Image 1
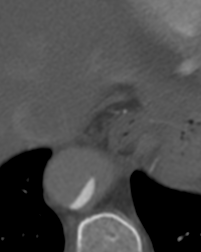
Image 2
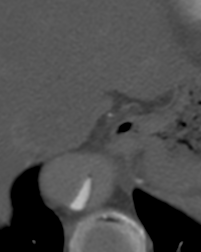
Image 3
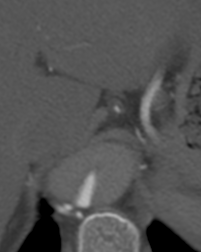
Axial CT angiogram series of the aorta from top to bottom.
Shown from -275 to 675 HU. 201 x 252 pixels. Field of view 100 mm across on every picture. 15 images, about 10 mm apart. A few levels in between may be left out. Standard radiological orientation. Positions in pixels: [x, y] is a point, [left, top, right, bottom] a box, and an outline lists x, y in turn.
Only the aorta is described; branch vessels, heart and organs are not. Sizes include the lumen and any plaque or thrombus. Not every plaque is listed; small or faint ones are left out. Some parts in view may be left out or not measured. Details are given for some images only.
Image 2. Aorta [43, 155, 112, 209]: dissection, 35 x 27 mm. True lumen: [81, 198], on the posterior side. Non-calcified wall material: [61, 179], nearly circumferential.
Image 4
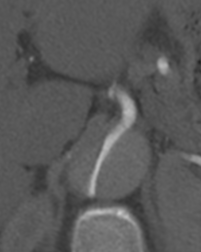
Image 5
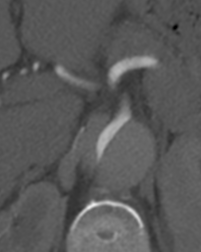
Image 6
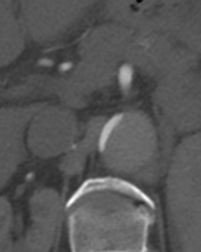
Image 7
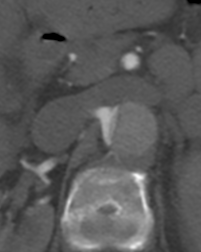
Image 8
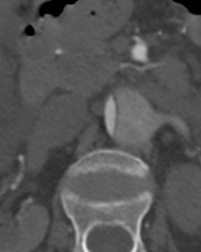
Image 4. Aorta [71, 123, 144, 194]: dissected segment, about 32 mm wide, cut at a slant. True lumen: [116, 135], on the anterior side. Non-calcified wall material: [83, 163], on the right side; [124, 167], along the left wall.
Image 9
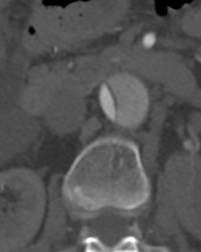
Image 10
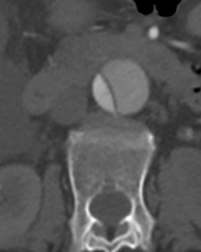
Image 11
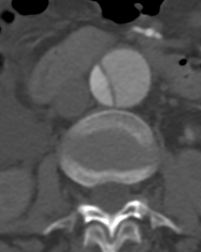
Image 10. Abdominal aorta [93, 61, 147, 112]: dissected, with a true and a false lumen, measuring 28 by 26 mm. True lumen: [102, 95], on the right side. False lumen: [129, 84], on the left side, about 190 HU.
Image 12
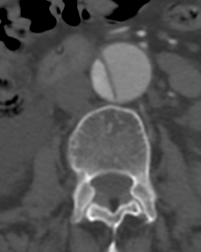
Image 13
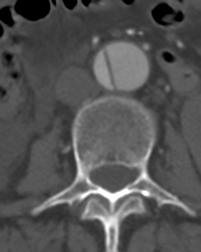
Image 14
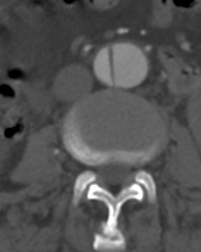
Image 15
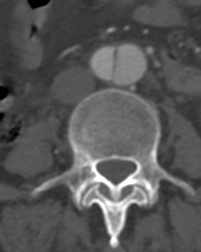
Image 12. Abdominal aorta [91, 43, 149, 101]: dissection, with two lumens, measuring 31 by 29 mm. True lumen: [100, 81], on the right posterior side. False lumen: [129, 69], about 230 HU.
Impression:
Dissection of the aorta, seen from images 1 to 15, widest on image 4 (short axis about 32 mm).